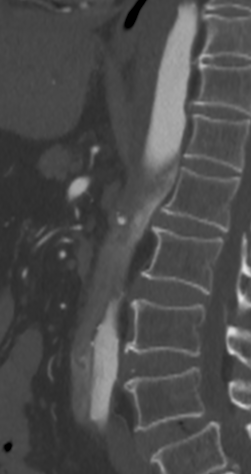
Sagittal CT angiogram reformat of the abdominal aorta.
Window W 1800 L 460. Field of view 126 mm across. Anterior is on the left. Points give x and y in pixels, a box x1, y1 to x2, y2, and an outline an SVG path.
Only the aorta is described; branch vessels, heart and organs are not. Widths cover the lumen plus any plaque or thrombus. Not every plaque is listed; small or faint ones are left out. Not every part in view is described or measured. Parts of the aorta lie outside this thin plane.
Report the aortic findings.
Aorta from the descending thoracic part to the abdominal part outline M159 0L197 1L200 28L190 57L185 150L177 180L128 255V290L118 308L122 316L115 317L123 378L111 389L110 421L94 433L70 413V345L85 318L91 295L83 290L93 286L109 215L132 178L135 44Z: dissection, up to about 28 mm wide on this picture. True lumen: outline M113 301L116 302L114 325L118 338V370L111 389L108 415L102 425L90 417V388L93 375V349L90 342L94 339L97 327Z; outline M174 165L177 166V170L174 180L169 182V190L155 207L146 227L126 255L119 247L124 246L131 235L130 225L135 213L138 209L143 208V202L150 194L158 189L163 191L165 184L163 177Z; outline M184 3H194L197 15L196 33L190 49V73L183 105L186 126L183 130L179 153L157 173H152L143 163L157 72L168 33L178 15V7Z. False lumen: (x=109, y=279), near 90 HU.